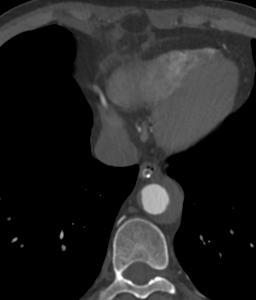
Axial CT angiogram image of the chest.
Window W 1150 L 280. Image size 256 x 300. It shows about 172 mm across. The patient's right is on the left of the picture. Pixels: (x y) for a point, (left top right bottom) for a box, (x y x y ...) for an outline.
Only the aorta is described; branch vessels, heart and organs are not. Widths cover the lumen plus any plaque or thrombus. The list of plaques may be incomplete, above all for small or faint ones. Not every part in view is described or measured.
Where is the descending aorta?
(141 180 181 221).
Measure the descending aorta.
Diameter about 29 mm.
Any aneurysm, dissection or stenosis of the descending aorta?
Dissection.
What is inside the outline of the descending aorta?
True lumen: outline (152 183 163 187 169 196 169 203 166 209 158 214 147 212 143 208 141 202 141 190 146 185), along the right wall. False lumen: outline (159 180 171 180 176 183 181 190 181 211 178 216 171 221 159 221 152 216 163 213 170 203 170 196 167 190 156 182), along the left wall, near 70 HU.